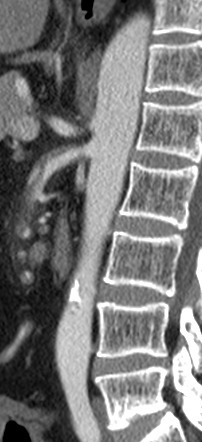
Sagittal CT angiogram reformat of the abdominal aorta.
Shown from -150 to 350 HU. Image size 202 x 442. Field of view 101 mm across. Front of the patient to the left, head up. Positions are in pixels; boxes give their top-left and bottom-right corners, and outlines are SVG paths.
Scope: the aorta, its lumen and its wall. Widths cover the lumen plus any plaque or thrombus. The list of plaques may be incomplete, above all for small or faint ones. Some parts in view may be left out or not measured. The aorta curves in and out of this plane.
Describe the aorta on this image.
Aorta from the diaphragm to the abdominal part outline M138 15L150 23L133 149L126 158L121 191L96 269L86 388H65L56 341L85 243L91 159L83 151L94 132L90 123L104 54Z: no aneurysm, dissection or stenosis, up to about 22 mm wide on this picture. Wall calcification: (x=73, y=290); (x=74, y=293).